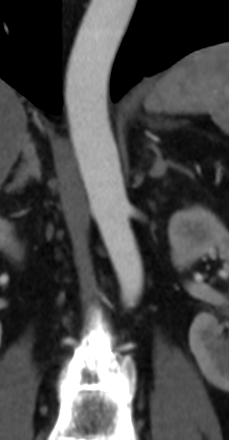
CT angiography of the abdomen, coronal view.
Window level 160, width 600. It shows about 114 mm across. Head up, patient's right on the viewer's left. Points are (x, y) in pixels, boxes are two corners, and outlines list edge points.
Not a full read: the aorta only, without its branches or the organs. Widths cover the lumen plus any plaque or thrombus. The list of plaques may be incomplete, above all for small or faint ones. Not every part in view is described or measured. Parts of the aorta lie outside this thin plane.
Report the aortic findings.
Aorta from the descending thoracic part to the abdominal part: outline (94, 0) (131, 0) (104, 81) (104, 118) (108, 123) (108, 131) (115, 149) (123, 196) (129, 206) (125, 219) (139, 264) (139, 285) (132, 295) (125, 295) (120, 274) (91, 206) (92, 199) (89, 196) (73, 138) (67, 99) (73, 53) (80, 30)
- finding: unremarkable
- size: greatest width here about 19 mm